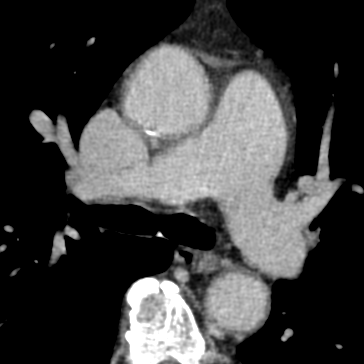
CT of the chest, axial slice.
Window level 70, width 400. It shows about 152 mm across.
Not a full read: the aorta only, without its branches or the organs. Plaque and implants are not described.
Aortic parts shown: ascending aorta and descending thoracic aorta.
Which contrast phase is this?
Contrast-enhanced, venous phase. Attenuation in the aorta is near 150 HU.
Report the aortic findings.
No aneurysm or dissection.